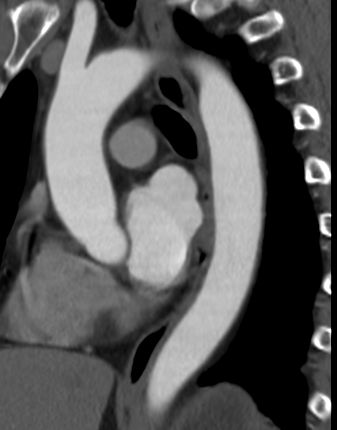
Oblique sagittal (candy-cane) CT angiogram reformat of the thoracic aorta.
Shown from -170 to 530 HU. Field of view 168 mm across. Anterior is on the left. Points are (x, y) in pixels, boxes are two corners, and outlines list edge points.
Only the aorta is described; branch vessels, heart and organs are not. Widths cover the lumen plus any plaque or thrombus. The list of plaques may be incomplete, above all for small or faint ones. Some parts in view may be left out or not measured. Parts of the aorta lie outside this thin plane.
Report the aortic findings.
Aorta from the ascending part to the arch outline (121, 49) (135, 49) (148, 56) (149, 54) (153, 62) (141, 80) (114, 109) (102, 132) (102, 155) (115, 201) (116, 215) (114, 217) (117, 225) (66, 225) (53, 204) (44, 147) (47, 117) (58, 84) (59, 71) (61, 66) (66, 64) (90, 61) (96, 56): not aneurysmal, dissected or narrowed, up to about 31 mm wide on this picture.
Descending aorta outline (196, 60) (213, 64) (226, 76) (252, 122) (262, 185) (259, 237) (247, 289) (225, 333) (164, 407) (160, 410) (152, 408) (151, 412) (148, 387) (152, 369) (165, 342) (201, 290) (214, 253) (211, 156) (200, 113) (201, 86): not aneurysmal, dissected or narrowed, up to about 24 mm wide on this picture.